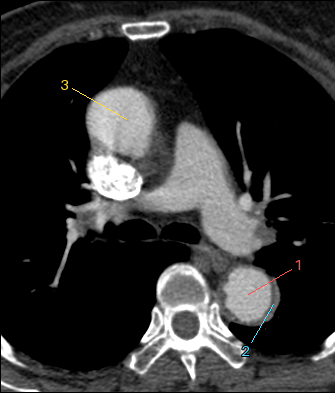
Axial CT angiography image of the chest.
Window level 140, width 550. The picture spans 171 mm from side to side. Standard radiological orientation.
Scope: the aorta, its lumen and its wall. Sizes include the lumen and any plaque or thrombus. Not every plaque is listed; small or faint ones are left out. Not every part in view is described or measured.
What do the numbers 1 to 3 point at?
1. Contrast-filled lumen of the descending thoracic aorta.
2. Non-calcified plaque or thrombus in the descending thoracic aorta.
3. Contrast-filled lumen of the ascending aorta.
No aneurysm, dissection or stenosis here. Atherosclerosis, with non-calcified plaque or thrombus.